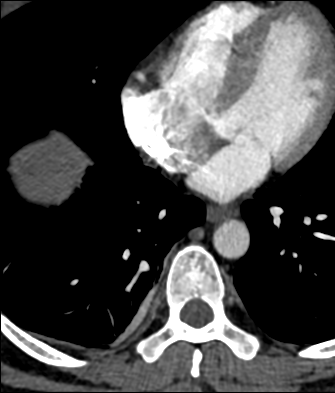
Transverse CT angiogram image through the chest.
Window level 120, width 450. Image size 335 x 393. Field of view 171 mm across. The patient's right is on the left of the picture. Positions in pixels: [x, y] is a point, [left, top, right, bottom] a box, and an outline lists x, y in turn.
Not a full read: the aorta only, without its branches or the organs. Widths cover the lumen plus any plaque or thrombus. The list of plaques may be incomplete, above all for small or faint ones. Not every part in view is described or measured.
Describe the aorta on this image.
Descending aorta: outline [227, 220, 238, 221, 248, 232, 247, 249, 236, 257, 223, 256, 216, 249, 214, 243, 215, 232]
- finding: normal
- size: diameter about 19 mm
- patent lumen: about 190 HU